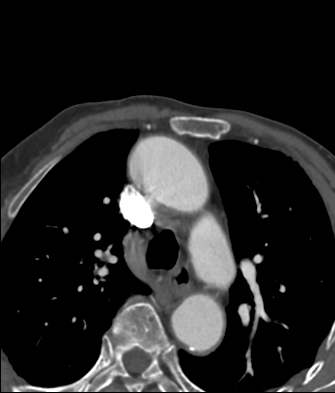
Transverse CT angiography image through the chest.
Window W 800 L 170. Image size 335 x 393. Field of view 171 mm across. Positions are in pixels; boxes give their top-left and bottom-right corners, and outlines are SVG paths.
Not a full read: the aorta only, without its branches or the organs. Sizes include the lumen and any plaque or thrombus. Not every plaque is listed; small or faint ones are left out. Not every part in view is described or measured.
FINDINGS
Ascending aorta x1=131 y1=138 x2=206 y2=210: not aneurysmal, dissected or narrowed, about 31 mm wide, cut at a slant.
Descending thoracic aorta x1=173 y1=296 x2=222 y2=350: no aneurysm, dissection or stenosis, diameter about 26 mm. Lumen: near 340 HU. Wall calcification: (x=192, y=348), on the posterior side.
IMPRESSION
No aneurysm, dissection or stenosis here. Atherosclerosis, with aortic wall calcification.